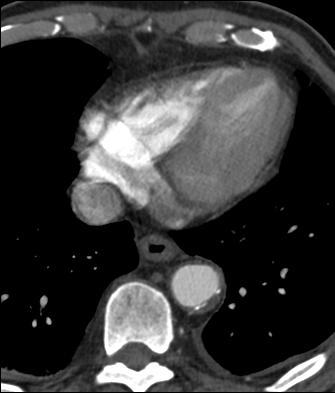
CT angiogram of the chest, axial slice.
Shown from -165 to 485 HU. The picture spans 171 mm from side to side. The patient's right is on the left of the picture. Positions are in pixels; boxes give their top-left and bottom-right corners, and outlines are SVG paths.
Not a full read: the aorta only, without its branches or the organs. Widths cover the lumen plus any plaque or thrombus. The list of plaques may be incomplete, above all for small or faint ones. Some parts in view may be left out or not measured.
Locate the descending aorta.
Outline M194 259L212 263L223 276V295L219 302L207 311H189L183 308L173 295L174 274L184 263Z.
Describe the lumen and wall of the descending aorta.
Patent lumen: (x=194, y=284), 65% of the cross-section, near 300 HU. Wall thickening: (x=210, y=303), along the left posterior wall. Calcified plaque: (x=197, y=307), on the posterior side.
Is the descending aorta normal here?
Non-enhancing wall thickening beside the lumen.
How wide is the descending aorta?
27 x 27 mm.